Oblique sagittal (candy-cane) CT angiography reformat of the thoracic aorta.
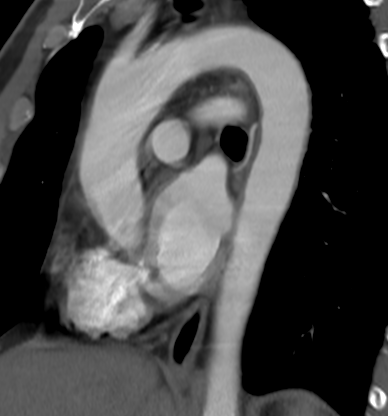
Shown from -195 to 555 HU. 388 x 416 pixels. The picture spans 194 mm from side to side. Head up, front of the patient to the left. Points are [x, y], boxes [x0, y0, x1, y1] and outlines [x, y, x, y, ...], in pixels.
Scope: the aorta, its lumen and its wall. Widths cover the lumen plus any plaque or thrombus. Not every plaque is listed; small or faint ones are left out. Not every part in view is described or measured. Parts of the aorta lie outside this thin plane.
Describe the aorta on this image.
Aorta from the ascending part to the descending thoracic part outline [227, 26, 263, 33, 290, 53, 309, 88, 308, 132, 245, 316, 244, 352, 235, 357, 235, 415, 204, 415, 216, 359, 208, 329, 213, 301, 258, 155, 255, 85, 232, 65, 202, 69, 177, 85, 138, 141, 140, 190, 84, 190, 80, 166, 106, 71, 137, 63, 152, 46]: not aneurysmal, dissected or narrowed, up to about 31 mm wide on this picture. Non-calcified wall material: outline [213, 326, 216, 327, 216, 342, 215, 354, 212, 355, 210, 354, 210, 329]; outline [242, 329, 245, 330, 245, 346, 242, 349, 244, 352, 238, 355, 236, 344]; outline [258, 99, 261, 101, 262, 109, 259, 147, 256, 146].